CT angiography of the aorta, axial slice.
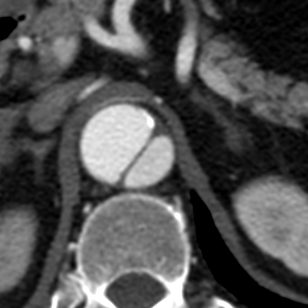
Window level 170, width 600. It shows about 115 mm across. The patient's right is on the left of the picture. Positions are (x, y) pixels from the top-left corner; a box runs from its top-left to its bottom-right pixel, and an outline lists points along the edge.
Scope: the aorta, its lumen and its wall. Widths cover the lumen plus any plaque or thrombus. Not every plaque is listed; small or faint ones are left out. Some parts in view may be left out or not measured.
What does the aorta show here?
Aorta (80, 95)-(174, 189): dissection, 37 x 31 mm. True lumen: (153, 165), on the left posterior side, about 330 HU. False lumen: outline (116, 95) (128, 95) (132, 98) (128, 103) (140, 108) (139, 114) (148, 124) (150, 147) (115, 182) (108, 184) (97, 180) (89, 172) (80, 147) (80, 133) (91, 115) (100, 108) (100, 102), on the right anterior side, about 380 HU.